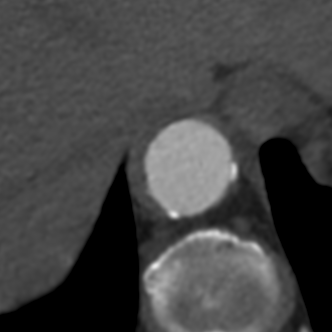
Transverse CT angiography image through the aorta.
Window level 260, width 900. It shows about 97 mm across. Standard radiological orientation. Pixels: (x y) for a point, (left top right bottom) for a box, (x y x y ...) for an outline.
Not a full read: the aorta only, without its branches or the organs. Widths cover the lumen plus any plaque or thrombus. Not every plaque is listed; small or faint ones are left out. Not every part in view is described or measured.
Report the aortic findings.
Aorta (131 119 238 219): no aneurysm, dissection or stenosis, about 30 mm across. Patent lumen: outline (184 119 215 128 227 140 230 153 224 157 227 186 222 196 192 214 184 214 182 207 163 207 150 194 145 170 147 149 156 136 171 123), about 370 HU. Non-calcified plaque or thrombus: (138 171), on the right side. Wall calcification: (174 214), on the posterior side.